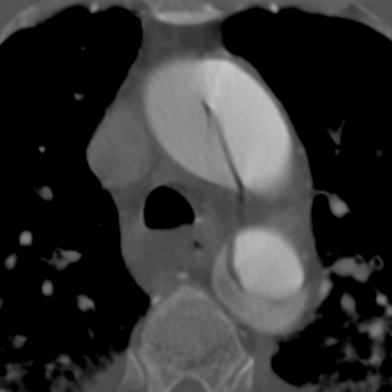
Axial CT angiography image of the chest.
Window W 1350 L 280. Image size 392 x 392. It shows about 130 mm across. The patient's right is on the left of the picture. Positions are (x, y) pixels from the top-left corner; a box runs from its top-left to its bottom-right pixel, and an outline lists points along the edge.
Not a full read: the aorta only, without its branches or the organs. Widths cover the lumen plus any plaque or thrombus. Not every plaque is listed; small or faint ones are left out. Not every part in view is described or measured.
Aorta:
Ascending aorta (145, 58)-(289, 190): dissection, about 37 mm wide, cut at a slant. True lumen: outline (206, 58) (222, 58) (222, 68) (238, 66) (248, 70) (275, 103) (289, 133) (289, 162) (285, 176) (273, 190) (250, 190) (244, 186) (222, 131) (212, 123) (214, 113) (204, 101) (198, 100) (204, 81) (191, 61), along the left wall. False lumen: outline (174, 64) (192, 66) (201, 75) (203, 84) (197, 101) (207, 117) (207, 126) (213, 128) (217, 156) (227, 163) (227, 171) (220, 178) (208, 178) (198, 168) (180, 164) (163, 147) (153, 127) (151, 89) (157, 77), on the right side, about 350 HU.
Descending aorta (212, 227)-(303, 329): dissected, with a true and a false lumen, short axis about 29 mm (oblique cut). False lumen: outline (281, 306) (294, 312) (281, 329) (256, 329) (249, 324) (252, 318), on the posterior side, near 280 HU.
Impression:
Dissection of the ascending aorta and descending aorta. The ascending aorta is involved: Stanford type A.